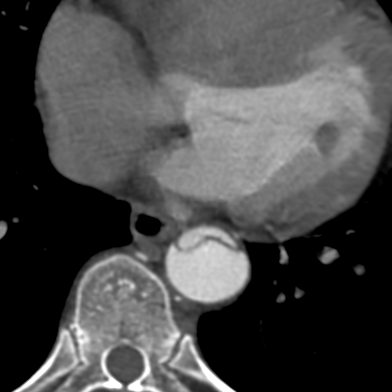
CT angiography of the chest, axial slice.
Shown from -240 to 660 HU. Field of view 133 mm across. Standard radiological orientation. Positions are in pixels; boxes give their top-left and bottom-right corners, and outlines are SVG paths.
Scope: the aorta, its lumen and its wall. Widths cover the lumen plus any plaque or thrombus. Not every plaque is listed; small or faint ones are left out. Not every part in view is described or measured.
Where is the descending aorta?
x1=166 y1=227 x2=246 y2=301.
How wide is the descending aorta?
28 x 25 mm.
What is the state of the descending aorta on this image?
Dissection.
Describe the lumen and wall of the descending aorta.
True lumen: (x=192, y=239), on the anterior side. False lumen: (x=209, y=273), near 470 HU.